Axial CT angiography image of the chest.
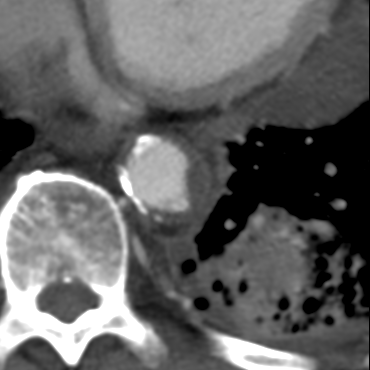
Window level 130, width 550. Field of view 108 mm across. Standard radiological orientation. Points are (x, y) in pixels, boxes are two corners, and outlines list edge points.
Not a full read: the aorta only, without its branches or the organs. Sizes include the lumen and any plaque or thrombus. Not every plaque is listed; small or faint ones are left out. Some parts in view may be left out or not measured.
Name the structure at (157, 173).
Patent lumen of the descending thoracic aorta.
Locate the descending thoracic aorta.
(119, 135)-(212, 224).
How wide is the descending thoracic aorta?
Measuring 27 by 26 mm.
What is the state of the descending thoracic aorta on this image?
Non-enhancing thickening of the wall.
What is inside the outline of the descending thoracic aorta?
Patent lumen: outline (158, 141) (173, 147) (185, 159) (180, 177) (180, 196) (187, 203) (184, 208) (173, 208) (170, 198) (164, 205) (149, 204) (135, 191) (129, 166) (133, 153) (141, 153) (142, 147), taking 45% of the vessel's area. Wall thickening: (198, 181), on the left side. Calcified plaque: (126, 186), on the right side; (143, 139), on the right anterior side.